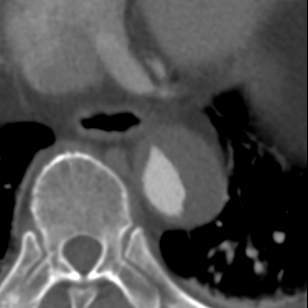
Axial CT angiogram image of the chest.
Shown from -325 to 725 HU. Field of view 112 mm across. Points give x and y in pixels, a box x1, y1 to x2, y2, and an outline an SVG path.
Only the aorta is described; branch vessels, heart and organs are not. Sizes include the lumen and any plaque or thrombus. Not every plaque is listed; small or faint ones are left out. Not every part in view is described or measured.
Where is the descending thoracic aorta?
x1=133 y1=128 x2=226 y2=223.
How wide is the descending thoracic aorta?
35 x 33 mm.
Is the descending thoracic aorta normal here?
Non-enhancing thickening of the wall that narrows the lumen.
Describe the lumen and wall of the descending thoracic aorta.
Lumen: outline M153 147L177 171L184 189L180 204L182 209L176 215L160 210L144 192V169Z, on the right posterior side, taking 30% of the vessel's area. Wall thickening: (x=199, y=167), around most of the circumference.